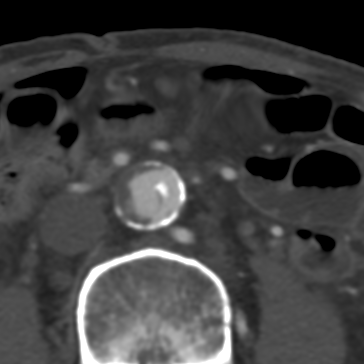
Transverse CT angiogram image through the abdomen.
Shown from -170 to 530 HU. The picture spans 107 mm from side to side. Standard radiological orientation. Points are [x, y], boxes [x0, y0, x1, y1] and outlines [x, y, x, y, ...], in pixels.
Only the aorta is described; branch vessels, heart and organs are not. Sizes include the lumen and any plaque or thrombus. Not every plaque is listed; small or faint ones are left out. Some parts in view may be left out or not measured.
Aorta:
Abdominal aorta [112, 158, 186, 235]: non-enhancing thickening of the wall that narrows the lumen, about 22 mm across. Contrast-filled lumen: outline [153, 170, 166, 170, 175, 184, 174, 206, 156, 219, 137, 212, 130, 186, 140, 174], 35% of the cross-section, near 260 HU. Wall thickening: [122, 199], along the right wall, near 50 HU. Calcified plaque: [165, 222], on the left posterior side.
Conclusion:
Non-enhancing wall thickening of the abdominal aorta. Calcified plaque.